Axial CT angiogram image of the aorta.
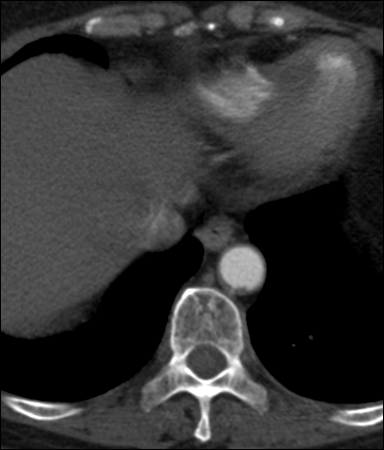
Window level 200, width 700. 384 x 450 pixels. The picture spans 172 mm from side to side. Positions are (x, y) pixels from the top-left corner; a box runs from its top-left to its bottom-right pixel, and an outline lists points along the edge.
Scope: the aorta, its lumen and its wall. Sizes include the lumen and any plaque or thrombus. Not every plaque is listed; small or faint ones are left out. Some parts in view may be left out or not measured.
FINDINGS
Aorta (219, 248)-(261, 293): no aneurysm, dissection or stenosis, about 20 mm across. Non-calcified wall material: (244, 290), on the posterior side, about 90 HU.
Summary:
No aneurysm, dissection or stenosis here. Atherosclerosis, with non-calcified plaque or thrombus.